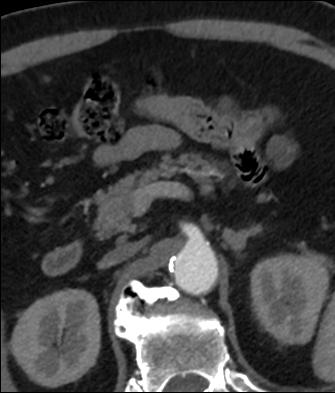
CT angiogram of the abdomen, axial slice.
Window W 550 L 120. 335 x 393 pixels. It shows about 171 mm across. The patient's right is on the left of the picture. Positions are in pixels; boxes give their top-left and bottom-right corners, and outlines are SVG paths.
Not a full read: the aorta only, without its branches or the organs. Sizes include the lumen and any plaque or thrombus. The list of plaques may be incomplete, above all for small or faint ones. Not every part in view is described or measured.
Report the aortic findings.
Abdominal aorta x1=169 y1=242 x2=215 y2=291: single lumen, without aneurysm or stenosis, measuring 25 by 24 mm. Patent lumen: near 260 HU. Wall calcification: (x=171, y=268), along the right wall.